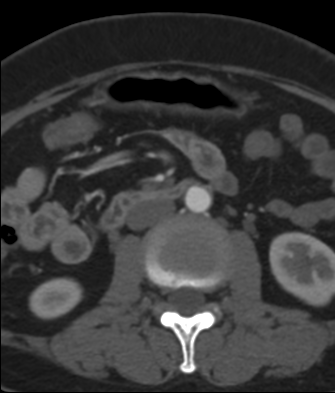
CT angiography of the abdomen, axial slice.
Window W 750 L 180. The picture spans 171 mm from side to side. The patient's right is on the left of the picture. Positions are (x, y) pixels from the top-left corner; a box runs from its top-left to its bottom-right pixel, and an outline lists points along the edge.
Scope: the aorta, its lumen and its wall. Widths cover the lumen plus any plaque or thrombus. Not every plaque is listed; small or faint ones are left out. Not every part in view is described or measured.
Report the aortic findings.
Abdominal aorta (186, 187)-(210, 211): unremarkable, 14 x 13 mm.